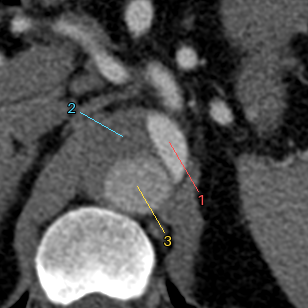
Axial CT angiography image of the abdomen.
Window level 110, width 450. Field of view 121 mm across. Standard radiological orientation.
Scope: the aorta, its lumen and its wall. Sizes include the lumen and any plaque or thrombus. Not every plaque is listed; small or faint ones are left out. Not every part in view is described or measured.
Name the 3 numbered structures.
1. True lumen of the abdominal aorta.
2. Non-calcified wall material in the abdominal aorta.
3. False lumen of the abdominal aorta.
Dissection of the abdominal aorta.